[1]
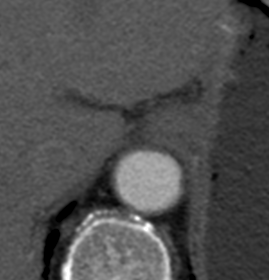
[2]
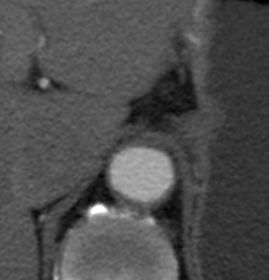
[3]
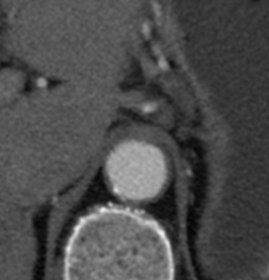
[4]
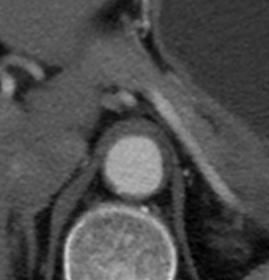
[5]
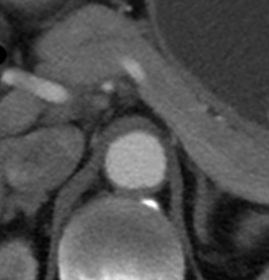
CT angiogram of the aorta, axial stack going downward.
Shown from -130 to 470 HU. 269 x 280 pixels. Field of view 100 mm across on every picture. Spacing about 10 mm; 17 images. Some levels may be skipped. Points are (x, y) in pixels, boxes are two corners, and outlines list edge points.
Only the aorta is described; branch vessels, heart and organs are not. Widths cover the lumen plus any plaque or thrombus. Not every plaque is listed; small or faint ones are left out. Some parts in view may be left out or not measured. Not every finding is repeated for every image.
Image 2. Aorta (109, 140)-(175, 206): single lumen, without aneurysm or stenosis, 25 x 25 mm. Patent lumen: (141, 174). Non-calcified wall material: (150, 144), along the anterior wall.
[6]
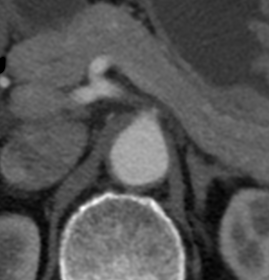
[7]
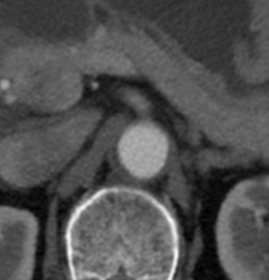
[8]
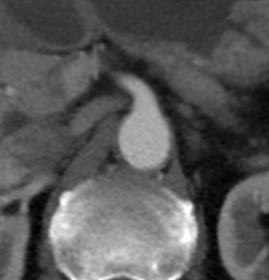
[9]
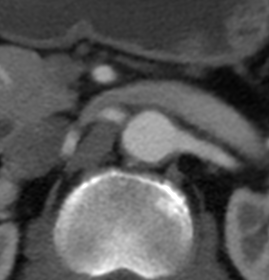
Image 9. Abdominal aorta (122, 109)-(178, 164): single lumen, without aneurysm or stenosis, measuring 22 by 21 mm.
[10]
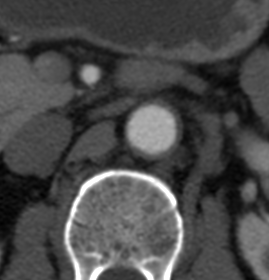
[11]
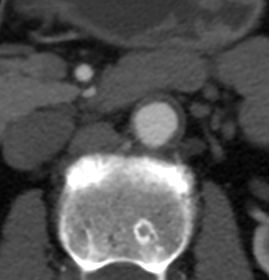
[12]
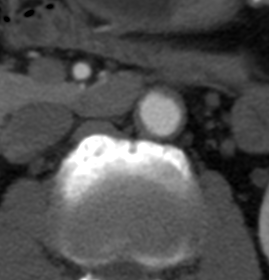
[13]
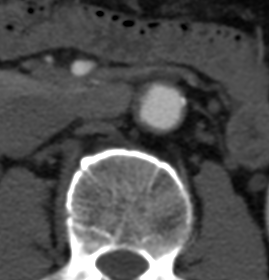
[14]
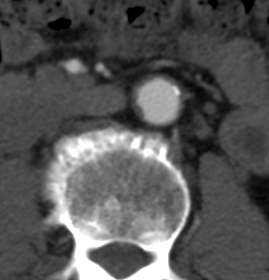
Image 11. Abdominal aorta (133, 91)-(186, 144): single lumen, without aneurysm or stenosis, about 20 mm across. Patent lumen: (155, 123), on the right posterior side. Non-calcified wall material: (171, 100), along the left anterior wall.
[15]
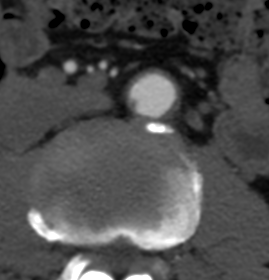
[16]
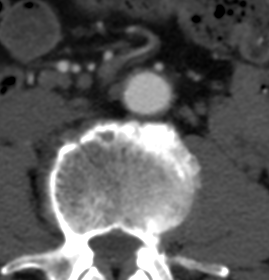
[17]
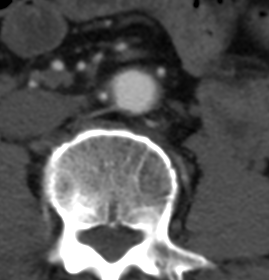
Image 16. Abdominal aorta (122, 68)-(171, 119): not aneurysmal, dissected or narrowed, diameter about 19 mm. Patent lumen: (147, 93).
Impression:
Mild dilatation of the aorta, seen on image 4. No dissection or stenosis on these images. Atherosclerosis, with calcified plaque and non-calcified plaque or thrombus.